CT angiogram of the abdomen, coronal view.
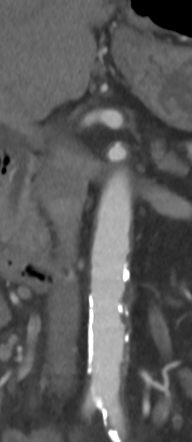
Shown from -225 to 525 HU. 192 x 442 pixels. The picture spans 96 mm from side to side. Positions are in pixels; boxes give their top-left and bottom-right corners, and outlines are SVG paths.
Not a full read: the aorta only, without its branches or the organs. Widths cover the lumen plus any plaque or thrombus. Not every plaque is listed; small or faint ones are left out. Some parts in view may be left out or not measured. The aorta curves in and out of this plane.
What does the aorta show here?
Abdominal aorta x1=82 y1=173 x2=134 y2=423: not aneurysmal, dissected or narrowed, greatest width here about 21 mm. Contrast-filled lumen: outline M115 173H122L127 179L131 214L129 250L125 258L126 268L121 275L123 293L117 308L123 324L118 392L121 423H110L101 399L94 400L95 409L85 406L95 354L94 297L90 287L92 248L103 192Z. Non-calcified wall material: outline M123 361L127 363V372L124 374V384L121 386L120 365Z; outline M120 393L123 394V405L127 408V423L123 422L119 401Z; outline M126 282H129L132 287L128 308H125L122 302Z. Calcified plaque: (x=90, y=334); (x=104, y=413); (x=120, y=308); (x=126, y=274); (x=126, y=338).